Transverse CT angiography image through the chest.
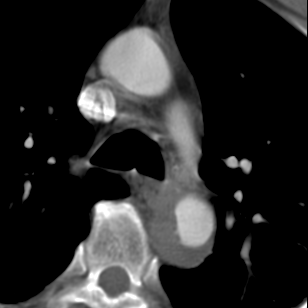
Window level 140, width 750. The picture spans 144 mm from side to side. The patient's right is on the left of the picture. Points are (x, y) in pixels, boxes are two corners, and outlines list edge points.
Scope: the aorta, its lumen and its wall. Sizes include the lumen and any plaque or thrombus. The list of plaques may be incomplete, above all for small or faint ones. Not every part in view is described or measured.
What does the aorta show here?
Ascending aorta (103, 29)-(168, 94): single lumen, without aneurysm or stenosis, measuring 33 by 27 mm. Lumen: near 300 HU.
Descending aorta (150, 191)-(215, 268): non-enhancing wall thickening beside a narrowed lumen, measuring 37 by 31 mm. Lumen: outline (186, 197) (201, 201) (211, 214) (211, 232) (199, 245) (183, 243) (177, 231) (176, 206), on the left anterior side, 35% of the cross-section, near 320 HU. Wall thickening: (165, 235), around most of the circumference.